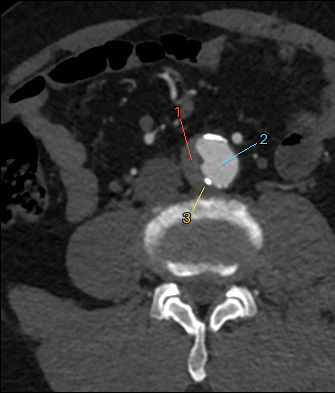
Transverse CT angiogram image through the abdomen.
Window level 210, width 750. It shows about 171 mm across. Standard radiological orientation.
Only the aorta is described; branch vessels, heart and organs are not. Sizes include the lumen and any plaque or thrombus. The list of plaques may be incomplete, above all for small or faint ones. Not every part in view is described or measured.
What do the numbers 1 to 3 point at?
1. Non-calcified plaque or thrombus in the abdominal aorta.
2. True lumen of the abdominal aorta.
3. Wall calcification in the abdominal aorta.
Dissection of the abdominal aorta. Aortic wall calcification.